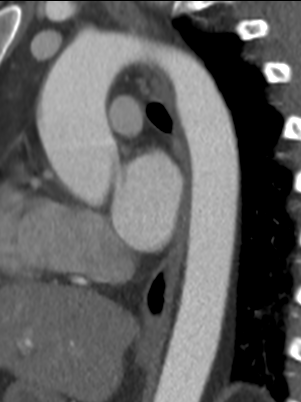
CT angiogram, oblique sagittal view along the aortic arch.
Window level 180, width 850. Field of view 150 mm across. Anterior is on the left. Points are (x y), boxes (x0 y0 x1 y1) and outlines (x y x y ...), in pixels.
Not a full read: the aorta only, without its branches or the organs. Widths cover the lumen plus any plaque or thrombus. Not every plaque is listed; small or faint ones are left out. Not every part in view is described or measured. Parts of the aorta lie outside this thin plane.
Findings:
Aorta from the ascending part to the descending thoracic part outline (87 29 131 35 191 57 228 116 237 161 233 240 217 344 198 401 154 401 183 294 192 208 192 159 169 74 144 58 124 64 109 83 104 111 118 164 107 186 69 186 39 133 48 75): single lumen, without aneurysm or stenosis, up to about 34 mm wide on this picture.
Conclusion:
No aneurysm, dissection or stenosis here.